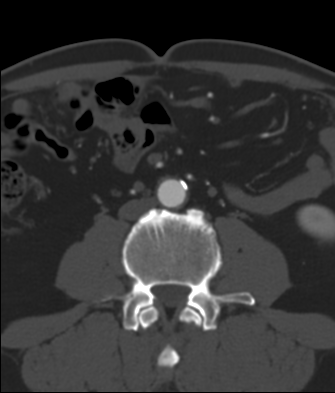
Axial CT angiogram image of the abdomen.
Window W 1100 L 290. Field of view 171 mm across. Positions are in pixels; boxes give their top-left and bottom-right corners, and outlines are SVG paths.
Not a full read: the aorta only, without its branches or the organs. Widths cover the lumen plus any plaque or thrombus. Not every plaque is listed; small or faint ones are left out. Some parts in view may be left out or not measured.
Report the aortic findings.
Abdominal aorta outline M166 179H182L186 183L185 197L177 206H165L157 197V189Z: single lumen, without aneurysm or stenosis, about 15 mm across. Calcified plaque: (x=184, y=185), on the left anterior side.